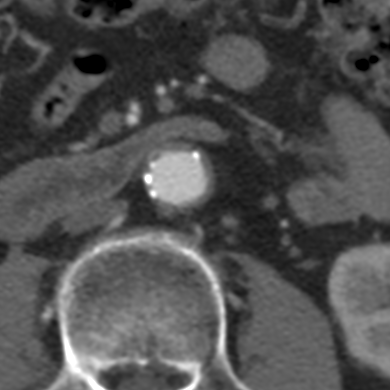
CT angiogram of the abdomen, axial slice.
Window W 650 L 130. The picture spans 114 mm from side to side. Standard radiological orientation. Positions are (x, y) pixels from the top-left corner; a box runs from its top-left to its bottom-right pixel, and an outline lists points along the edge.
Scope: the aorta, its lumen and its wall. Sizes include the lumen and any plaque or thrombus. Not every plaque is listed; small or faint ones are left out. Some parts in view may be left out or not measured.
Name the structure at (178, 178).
Contrast-filled lumen of the abdominal aorta.
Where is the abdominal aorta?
Outline (169, 145) (195, 148) (209, 162) (211, 188) (194, 209) (162, 209) (148, 195) (145, 169).
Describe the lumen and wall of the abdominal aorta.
Contrast-filled lumen: (178, 178). Non-calcified wall material: outline (198, 197) (201, 202) (188, 211) (169, 211) (158, 205) (161, 200) (181, 205), on the posterior side. Wall calcification: (148, 178), along the right wall; (153, 193), on the right posterior side; (195, 155), on the left anterior side.
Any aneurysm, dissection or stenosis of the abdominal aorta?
No aneurysm, dissection or stenosis.
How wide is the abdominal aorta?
About 20 mm across.